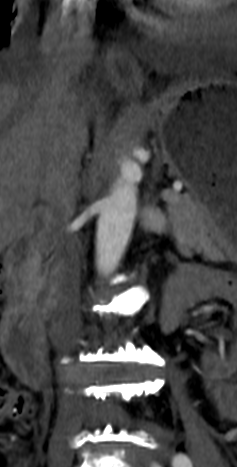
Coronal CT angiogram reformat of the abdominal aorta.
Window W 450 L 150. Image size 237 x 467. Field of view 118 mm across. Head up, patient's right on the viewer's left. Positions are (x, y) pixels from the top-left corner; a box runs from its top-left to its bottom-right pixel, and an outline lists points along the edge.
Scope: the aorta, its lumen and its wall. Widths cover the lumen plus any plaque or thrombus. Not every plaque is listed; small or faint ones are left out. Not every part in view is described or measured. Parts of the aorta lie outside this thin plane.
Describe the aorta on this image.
Abdominal aorta (97, 161)-(135, 272): no aneurysm, dissection or stenosis, up to about 18 mm wide on this picture. Non-calcified wall material: (108, 188), about 70 HU.